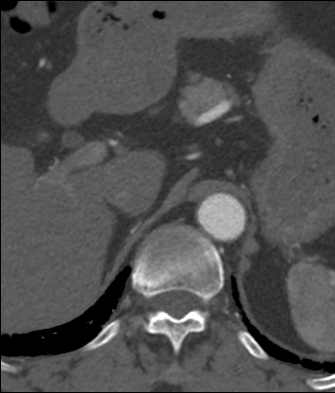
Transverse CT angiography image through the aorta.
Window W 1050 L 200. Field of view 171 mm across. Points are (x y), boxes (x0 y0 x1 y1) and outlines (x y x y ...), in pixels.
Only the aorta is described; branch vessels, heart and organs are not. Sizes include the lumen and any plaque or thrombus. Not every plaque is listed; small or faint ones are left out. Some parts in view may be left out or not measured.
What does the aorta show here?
[{"segment": "aorta", "location": "(198 194 244 239)", "finding": "not aneurysmal, dissected or narrowed", "size": "25 x 22 mm", "contrast-filled lumen": "about 410 HU"}]